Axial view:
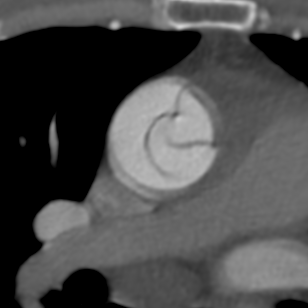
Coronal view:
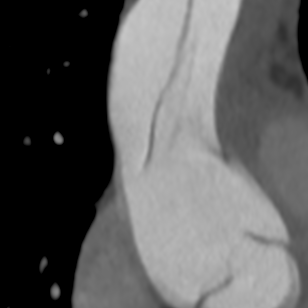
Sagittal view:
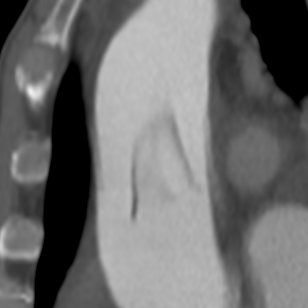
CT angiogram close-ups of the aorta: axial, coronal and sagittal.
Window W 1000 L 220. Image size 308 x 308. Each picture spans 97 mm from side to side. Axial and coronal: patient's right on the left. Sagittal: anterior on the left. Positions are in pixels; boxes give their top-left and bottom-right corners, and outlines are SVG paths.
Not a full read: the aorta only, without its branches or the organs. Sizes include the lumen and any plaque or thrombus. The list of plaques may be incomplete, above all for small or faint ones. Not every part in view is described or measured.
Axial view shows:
Ascending aorta x1=112 y1=81 x2=213 y2=193: dissection, with two lumens, about 33 mm across. True lumen: outline M185 90L207 112L211 139L175 146L208 145L213 149V159L196 180L176 187L168 178L152 171L148 139L157 120L168 115L173 119L180 114V93Z, on the left side, near 400 HU. False lumen: (x=134, y=123), on the right side, about 400 HU.
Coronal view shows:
Ascending aorta x1=110 y1=0 x2=285 y2=179: dissected, though this cut is not the best view of it, only partly in this plane. True lumen: (x=184, y=133). False lumen: (x=147, y=48), near 450 HU. Non-calcified plaque or thrombus: (x=253, y=24).
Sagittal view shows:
Ascending aorta x1=96 y1=0 x2=223 y2=212: dissected, with a true and a false lumen, up to about 36 mm wide on this picture. True lumen: (x=163, y=181). False lumen: (x=156, y=65), near 460 HU. Non-calcified plaque or thrombus: (x=135, y=4); (x=211, y=113).
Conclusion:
Dissection of the ascending aorta. Stanford type A dissection, since it involves the ascending aorta.